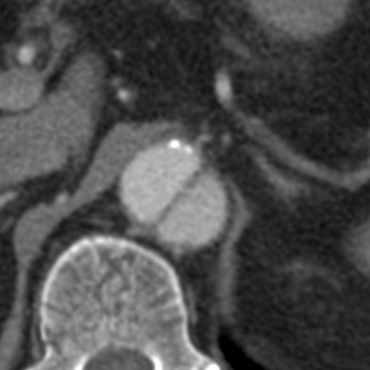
CT angiogram of the aorta, axial slice.
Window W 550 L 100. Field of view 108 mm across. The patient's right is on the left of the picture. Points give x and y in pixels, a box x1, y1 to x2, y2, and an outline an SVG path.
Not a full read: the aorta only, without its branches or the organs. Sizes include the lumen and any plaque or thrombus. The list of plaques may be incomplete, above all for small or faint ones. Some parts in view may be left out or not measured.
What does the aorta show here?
[{"segment": "aorta", "location": "outline M167 138H180L190 145L197 155L199 173L222 191L220 229L205 241H169L153 222L139 220L122 199V176L127 166L141 152Z", "finding": "dissection, with two lumens", "size": "measuring 33 by 25 mm", "true lumen": "outline M157 145L195 152L197 169L155 220H139L122 199V176L141 152Z, along the right anterior wall", "false lumen": "outline M204 179L222 191L220 229L205 241L164 238L159 226L168 212L175 203L190 200L191 189Z, on the left posterior side, about 170 HU", "calcified plaque": "(x=174, y=144), on the anterior side"}]